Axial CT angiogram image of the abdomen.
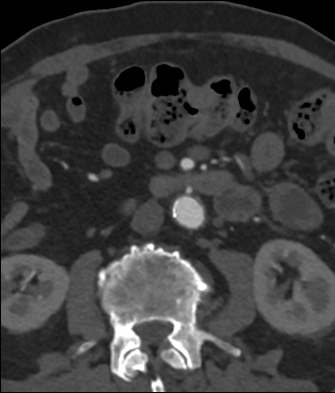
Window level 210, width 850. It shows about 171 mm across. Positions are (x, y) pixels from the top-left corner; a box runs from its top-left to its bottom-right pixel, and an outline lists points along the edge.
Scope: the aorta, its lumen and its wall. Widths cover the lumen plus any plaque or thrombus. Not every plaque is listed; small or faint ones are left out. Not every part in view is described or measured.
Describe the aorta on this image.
Abdominal aorta outline (183, 194) (198, 198) (207, 207) (205, 219) (197, 228) (185, 227) (172, 217) (173, 203): no aneurysm, dissection or stenosis, 19 x 17 mm. Calcified plaque: (174, 215), along the right wall.